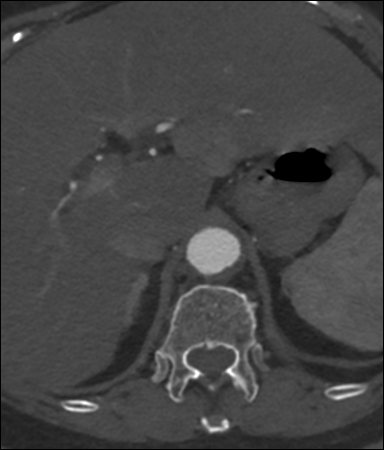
Axial CT angiogram image of the aorta.
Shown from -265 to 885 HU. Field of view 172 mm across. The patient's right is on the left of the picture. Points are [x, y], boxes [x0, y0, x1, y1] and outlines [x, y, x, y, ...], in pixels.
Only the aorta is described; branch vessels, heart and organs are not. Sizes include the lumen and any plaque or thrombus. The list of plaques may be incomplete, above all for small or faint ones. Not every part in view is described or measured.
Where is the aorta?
Outline [207, 228, 225, 228, 239, 243, 239, 254, 234, 262, 214, 273, 201, 272, 188, 259, 188, 244, 192, 237].
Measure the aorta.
Measuring 24 by 20 mm.
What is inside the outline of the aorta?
Lumen: about 470 HU.
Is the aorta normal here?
Single lumen, without aneurysm or stenosis.